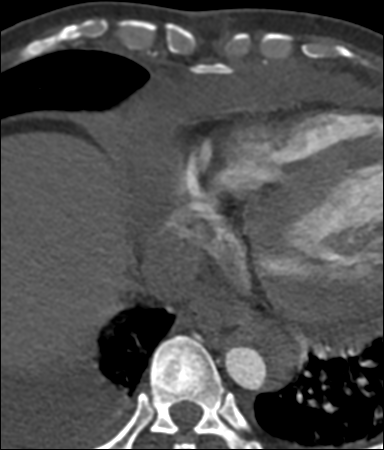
Transverse CT angiogram image through the chest.
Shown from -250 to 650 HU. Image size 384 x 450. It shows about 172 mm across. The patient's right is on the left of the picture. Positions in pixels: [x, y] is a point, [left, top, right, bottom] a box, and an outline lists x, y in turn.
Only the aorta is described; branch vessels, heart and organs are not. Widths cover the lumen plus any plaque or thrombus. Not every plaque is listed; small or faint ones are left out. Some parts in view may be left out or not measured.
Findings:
Descending thoracic aorta [225, 321, 296, 390]: dissected segment, measuring 32 by 31 mm. True lumen: [246, 367], on the right posterior side. Non-calcified plaque or thrombus: [274, 346], on the left anterior side, near 60 HU.
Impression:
Dissection of the descending thoracic aorta.